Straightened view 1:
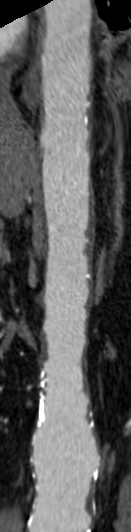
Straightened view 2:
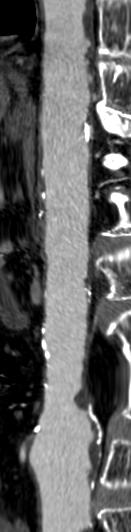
Straightened (curved planar) CT angiogram reformats of the aorta in two planes at right angles.
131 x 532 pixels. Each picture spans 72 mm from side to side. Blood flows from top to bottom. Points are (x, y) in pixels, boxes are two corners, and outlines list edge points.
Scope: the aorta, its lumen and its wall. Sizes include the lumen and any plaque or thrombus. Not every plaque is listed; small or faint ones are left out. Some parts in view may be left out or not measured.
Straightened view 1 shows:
Aorta from the descending thoracic part to the abdominal part (41, 0)-(90, 363): no aneurysm, dissection or stenosis, up to about 25 mm wide on this picture. Calcified plaque: (85, 120); (87, 276).
Abdominal aorta (27, 358)-(99, 531): aneurysmal, greatest width here about 36 mm. Non-calcified wall material: outline (89, 489) (92, 492) (90, 515) (85, 509). Calcified plaque: (30, 521); (41, 415); (42, 384); (88, 531); (91, 424); (95, 475).
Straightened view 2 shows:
Aorta from the descending thoracic part to the abdominal part (40, 0)-(90, 369): no aneurysm, dissection or stenosis, greatest width here about 25 mm. Calcified plaque: (43, 195); (44, 345); (87, 134).
Abdominal aorta (30, 347)-(102, 531): aneurysm, greatest width here about 37 mm. Non-calcified wall material: (81, 399); (94, 452). Calcified plaque: (37, 429); (92, 485); (93, 417).
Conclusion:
Aneurysm of the abdominal aorta. Calcified plaque and non-calcified plaque or thrombus.